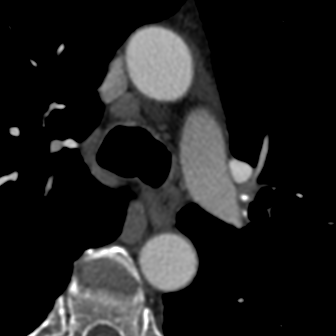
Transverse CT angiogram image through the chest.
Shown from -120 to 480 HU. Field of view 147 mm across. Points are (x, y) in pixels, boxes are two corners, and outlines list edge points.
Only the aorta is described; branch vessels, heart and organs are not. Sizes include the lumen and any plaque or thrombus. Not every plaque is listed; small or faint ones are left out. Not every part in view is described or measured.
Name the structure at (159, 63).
Patent lumen of the ascending aorta.
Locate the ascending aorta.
(128, 27)-(191, 98).
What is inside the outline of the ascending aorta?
Patent lumen: about 280 HU.
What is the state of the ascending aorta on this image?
No aneurysm, dissection or stenosis.
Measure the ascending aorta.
33 x 27 mm.
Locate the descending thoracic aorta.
(141, 234)-(194, 289).
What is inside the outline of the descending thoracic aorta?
Patent lumen: about 270 HU.
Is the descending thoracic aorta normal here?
Not aneurysmal, dissected or narrowed.
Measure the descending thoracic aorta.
Measuring 24 by 24 mm.